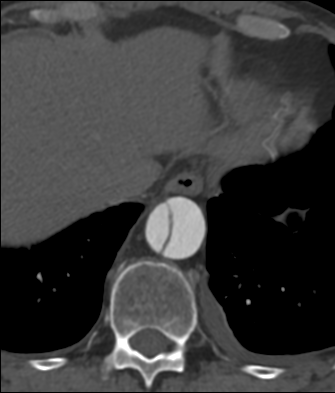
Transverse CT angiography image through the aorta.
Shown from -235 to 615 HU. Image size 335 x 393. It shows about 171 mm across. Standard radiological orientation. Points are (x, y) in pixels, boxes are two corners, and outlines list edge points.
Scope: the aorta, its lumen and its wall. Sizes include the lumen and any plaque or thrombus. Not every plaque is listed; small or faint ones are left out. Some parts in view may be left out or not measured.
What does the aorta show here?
Aorta (145, 198)-(205, 258): dissection, 32 x 30 mm. True lumen: outline (165, 202) (172, 211) (168, 215) (171, 222) (165, 228) (167, 237) (160, 251) (157, 252) (148, 243) (145, 228) (152, 211) (159, 204), along the right wall. False lumen: (187, 230), along the left wall, near 380 HU.